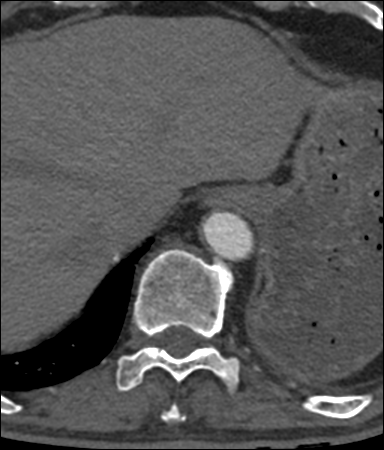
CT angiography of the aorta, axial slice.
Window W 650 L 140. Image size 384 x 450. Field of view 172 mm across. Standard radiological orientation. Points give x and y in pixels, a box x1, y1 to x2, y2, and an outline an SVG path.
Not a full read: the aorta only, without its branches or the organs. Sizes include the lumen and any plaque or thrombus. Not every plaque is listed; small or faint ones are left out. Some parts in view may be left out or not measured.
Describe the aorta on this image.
Aorta outline M216 213H228L245 225L249 232V248L242 255H223L207 239L206 223Z: no aneurysm, dissection or stenosis, about 17 mm wide, cut at a slant.